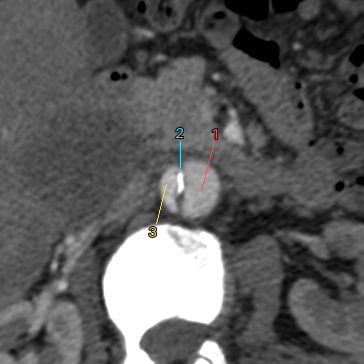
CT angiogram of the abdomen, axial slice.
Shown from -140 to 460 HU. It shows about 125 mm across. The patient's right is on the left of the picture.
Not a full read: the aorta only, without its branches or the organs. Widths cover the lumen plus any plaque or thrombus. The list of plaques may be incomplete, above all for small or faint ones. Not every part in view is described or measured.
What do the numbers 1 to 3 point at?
1. False lumen of the abdominal aorta.
2. Wall calcification in the abdominal aorta.
3. True lumen of the abdominal aorta.
Dissection of the abdominal aorta. Aortic wall calcification.